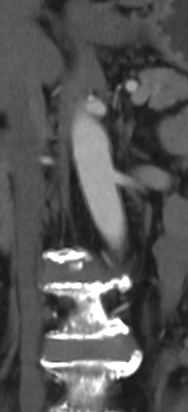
CT angiography of the abdomen, coronal view.
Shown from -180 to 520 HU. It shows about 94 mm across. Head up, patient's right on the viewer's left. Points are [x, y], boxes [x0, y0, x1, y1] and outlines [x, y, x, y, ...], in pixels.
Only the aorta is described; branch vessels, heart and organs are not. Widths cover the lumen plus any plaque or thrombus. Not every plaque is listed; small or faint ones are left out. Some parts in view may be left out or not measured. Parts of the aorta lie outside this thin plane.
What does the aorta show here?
Abdominal aorta: outline [86, 99, 92, 99, 101, 109, 92, 117, 105, 133, 111, 167, 118, 174, 115, 189, 123, 217, 121, 236, 126, 238, 122, 243, 104, 240, 91, 209, 85, 204, 88, 201, 73, 157, 72, 122]
- finding: single lumen, without aneurysm or stenosis
- size: greatest width here about 18 mm